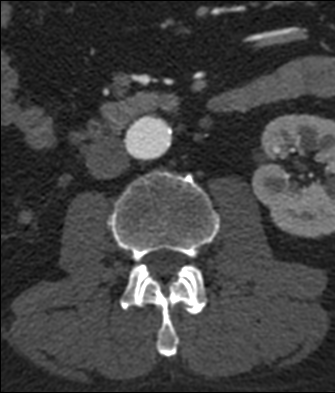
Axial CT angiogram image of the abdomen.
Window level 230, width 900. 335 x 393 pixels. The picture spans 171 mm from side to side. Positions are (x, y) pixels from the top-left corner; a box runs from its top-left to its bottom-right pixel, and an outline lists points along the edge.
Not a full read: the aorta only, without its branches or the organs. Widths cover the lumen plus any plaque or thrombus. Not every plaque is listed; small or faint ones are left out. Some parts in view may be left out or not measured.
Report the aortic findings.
[{"segment": "abdominal aorta", "location": "(126, 118)-(171, 158)", "finding": "not aneurysmal, dissected or narrowed", "size": "25 x 21 mm", "calcified plaque": "(169, 131), on the left anterior side"}]